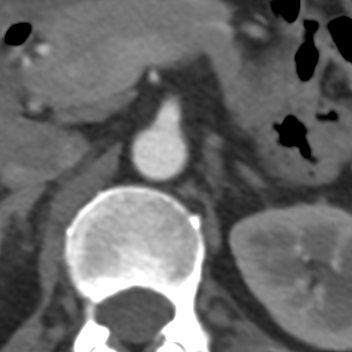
CT angiography of the aorta, axial slice.
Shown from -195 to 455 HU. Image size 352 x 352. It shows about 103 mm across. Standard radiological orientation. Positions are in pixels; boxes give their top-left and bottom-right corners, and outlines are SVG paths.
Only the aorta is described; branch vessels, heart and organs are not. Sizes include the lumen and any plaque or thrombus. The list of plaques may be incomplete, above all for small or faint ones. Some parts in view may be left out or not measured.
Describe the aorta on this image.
Aorta x1=136 y1=123 x2=181 y2=175: unremarkable, measuring 16 by 13 mm. Patent lumen: near 310 HU.